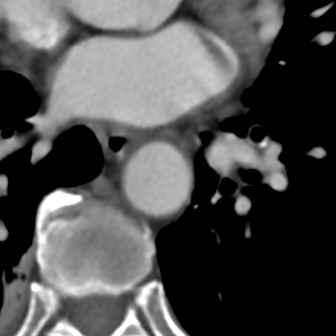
CT angiogram of the chest, axial slice.
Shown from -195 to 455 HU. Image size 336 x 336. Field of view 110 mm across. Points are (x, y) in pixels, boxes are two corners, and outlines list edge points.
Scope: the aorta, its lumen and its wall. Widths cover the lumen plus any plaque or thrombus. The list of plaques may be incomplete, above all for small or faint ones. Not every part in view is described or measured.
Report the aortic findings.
Descending aorta (128, 144)-(188, 212): no aneurysm, dissection or stenosis, diameter about 21 mm.